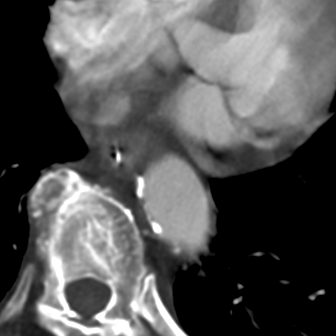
Axial CT angiography image of the chest.
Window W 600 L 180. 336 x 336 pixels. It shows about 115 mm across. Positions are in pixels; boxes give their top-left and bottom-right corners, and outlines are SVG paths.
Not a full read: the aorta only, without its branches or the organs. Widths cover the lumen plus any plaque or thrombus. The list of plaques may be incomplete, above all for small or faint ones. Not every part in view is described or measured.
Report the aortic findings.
Descending thoracic aorta x1=136 y1=158 x2=206 y2=246: no aneurysm, dissection or stenosis, short axis about 22 mm (oblique cut). Calcified plaque: (x=141, y=182), along the right anterior wall; (x=156, y=228), on the right posterior side.